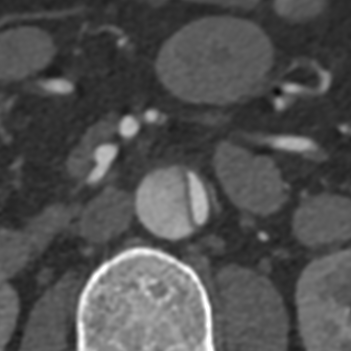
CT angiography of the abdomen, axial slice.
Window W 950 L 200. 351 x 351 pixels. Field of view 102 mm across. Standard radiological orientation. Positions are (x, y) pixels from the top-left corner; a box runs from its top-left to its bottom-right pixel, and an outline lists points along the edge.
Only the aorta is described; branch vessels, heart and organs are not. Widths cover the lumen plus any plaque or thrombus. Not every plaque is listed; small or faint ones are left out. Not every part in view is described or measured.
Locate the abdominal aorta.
(135, 171)-(208, 239).
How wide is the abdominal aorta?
Measuring 21 by 20 mm.
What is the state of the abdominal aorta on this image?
Dissected, with a true and a false lumen.
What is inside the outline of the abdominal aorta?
True lumen: outline (190, 174) (201, 182) (208, 201) (206, 219) (200, 225) (193, 220) (191, 211), on the left side, near 410 HU. False lumen: outline (159, 171) (183, 185) (191, 230) (177, 239) (152, 232) (135, 208) (140, 185), along the right wall, near 290 HU.